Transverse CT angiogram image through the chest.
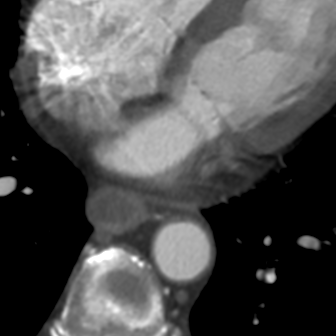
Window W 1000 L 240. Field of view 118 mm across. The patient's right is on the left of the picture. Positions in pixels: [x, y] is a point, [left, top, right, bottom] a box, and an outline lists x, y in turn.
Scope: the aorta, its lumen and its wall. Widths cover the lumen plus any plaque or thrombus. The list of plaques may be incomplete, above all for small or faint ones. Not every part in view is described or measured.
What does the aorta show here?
Descending thoracic aorta: [156, 223, 209, 278]
- finding: not aneurysmal, dissected or narrowed
- size: about 20 mm across